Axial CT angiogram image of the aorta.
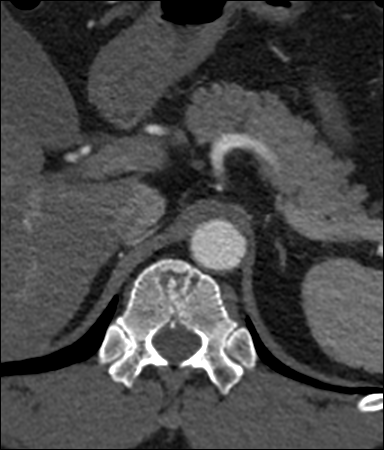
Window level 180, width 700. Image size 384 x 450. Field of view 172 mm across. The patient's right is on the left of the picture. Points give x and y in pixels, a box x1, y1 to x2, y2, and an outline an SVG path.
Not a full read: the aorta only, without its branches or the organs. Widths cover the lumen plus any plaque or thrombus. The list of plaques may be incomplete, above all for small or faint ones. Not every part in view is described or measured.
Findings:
Aorta outline M210 221L228 222L245 240V251L233 272L208 273L198 266L192 249V237L204 222Z: no aneurysm, dissection or stenosis, diameter about 24 mm. Patent lumen: about 300 HU.
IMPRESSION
No aneurysm, dissection or stenosis here.